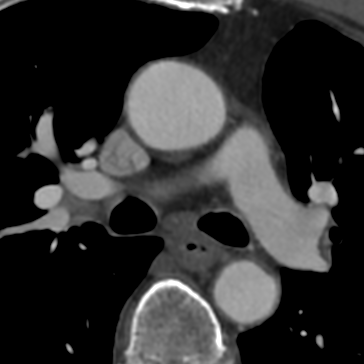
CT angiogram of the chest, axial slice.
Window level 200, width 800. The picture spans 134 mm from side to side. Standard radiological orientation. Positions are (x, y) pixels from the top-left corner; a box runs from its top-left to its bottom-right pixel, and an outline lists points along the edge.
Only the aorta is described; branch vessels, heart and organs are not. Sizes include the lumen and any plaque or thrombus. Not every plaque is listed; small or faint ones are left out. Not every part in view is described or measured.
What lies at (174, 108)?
Contrast-filled lumen of the ascending aorta.
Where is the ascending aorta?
(128, 62)-(224, 149).
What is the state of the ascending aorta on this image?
Not aneurysmal, dissected or narrowed.
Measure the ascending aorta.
Diameter about 34 mm.
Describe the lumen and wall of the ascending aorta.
Contrast-filled lumen: near 310 HU.
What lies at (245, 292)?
Contrast-filled lumen of the descending aorta.
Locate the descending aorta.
(216, 263)-(275, 322).
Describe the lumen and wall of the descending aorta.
Contrast-filled lumen: near 300 HU.
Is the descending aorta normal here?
Single lumen, without aneurysm or stenosis.
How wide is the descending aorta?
About 22 mm across.